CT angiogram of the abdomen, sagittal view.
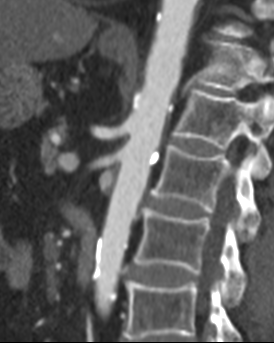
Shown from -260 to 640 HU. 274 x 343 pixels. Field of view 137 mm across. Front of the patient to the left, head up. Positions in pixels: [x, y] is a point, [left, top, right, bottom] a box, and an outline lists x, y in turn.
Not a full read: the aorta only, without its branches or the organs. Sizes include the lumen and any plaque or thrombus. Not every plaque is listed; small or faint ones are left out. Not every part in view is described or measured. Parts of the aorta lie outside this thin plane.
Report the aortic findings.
Aorta from the descending thoracic part to the abdominal part outline [160, 0, 203, 1, 189, 36, 172, 112, 161, 128, 159, 156, 149, 166, 148, 186, 130, 222, 116, 294, 109, 307, 101, 309, 91, 276, 97, 240, 103, 234, 121, 169, 121, 148, 130, 137, 128, 120, 142, 84]: single lumen, without aneurysm or stenosis, greatest width here about 20 mm. Non-calcified plaque or thrombus: [196, 9], about 60 HU. Wall calcification: [99, 245]; [112, 296]; [137, 98]; [154, 158]; [159, 16].